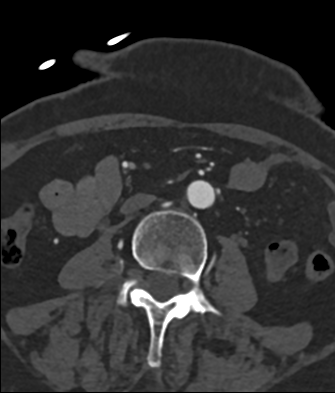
CT angiography of the abdomen, axial slice.
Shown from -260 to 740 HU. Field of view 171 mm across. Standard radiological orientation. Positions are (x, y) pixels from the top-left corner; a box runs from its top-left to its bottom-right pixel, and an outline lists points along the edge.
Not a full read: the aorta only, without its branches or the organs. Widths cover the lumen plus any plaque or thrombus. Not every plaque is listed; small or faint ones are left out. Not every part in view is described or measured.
Aorta:
Abdominal aorta (189, 181)-(213, 206): single lumen, without aneurysm or stenosis, measuring 14 by 13 mm. Patent lumen: near 440 HU.
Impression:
No aneurysm, dissection or stenosis here.